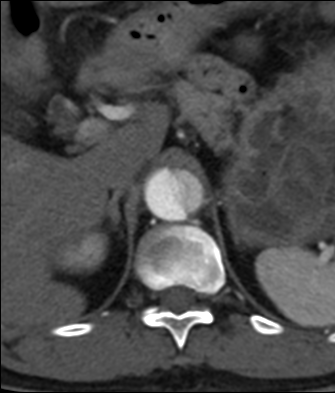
CT angiography of the aorta, axial slice.
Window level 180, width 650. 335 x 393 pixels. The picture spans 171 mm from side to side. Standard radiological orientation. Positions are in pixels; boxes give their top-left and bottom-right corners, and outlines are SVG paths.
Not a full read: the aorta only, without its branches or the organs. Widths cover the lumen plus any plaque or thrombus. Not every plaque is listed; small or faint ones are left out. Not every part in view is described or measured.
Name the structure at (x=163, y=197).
False lumen of the aorta.
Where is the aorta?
x1=144 y1=168 x2=202 y2=220.
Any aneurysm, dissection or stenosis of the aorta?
Dissection.
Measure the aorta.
31 x 27 mm.
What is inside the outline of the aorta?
True lumen: outline M176 169L186 170L193 174L201 184L202 202L193 211L187 210L183 203V191L179 184L181 180L174 173Z, along the left wall, about 250 HU. False lumen: outline M162 168H167L177 176L178 180L173 182L180 186L182 203L188 211L183 220L160 218L153 214L144 199L146 179L157 169Z, on the right side, about 380 HU.